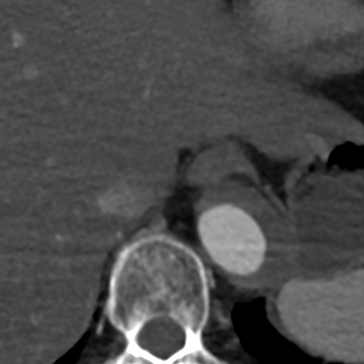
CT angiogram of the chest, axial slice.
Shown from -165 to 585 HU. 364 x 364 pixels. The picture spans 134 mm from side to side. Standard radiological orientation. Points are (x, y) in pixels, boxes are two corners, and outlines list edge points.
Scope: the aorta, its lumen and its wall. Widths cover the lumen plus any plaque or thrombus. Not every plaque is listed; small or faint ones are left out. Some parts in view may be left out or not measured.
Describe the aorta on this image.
Descending thoracic aorta (200, 183)-(288, 286): non-enhancing wall thickening beside the lumen, about 30 mm wide, cut at a slant. Lumen: (232, 238), on the right side, taking 45% of the vessel's area, about 300 HU. Wall thickening: (276, 237), along the left wall.